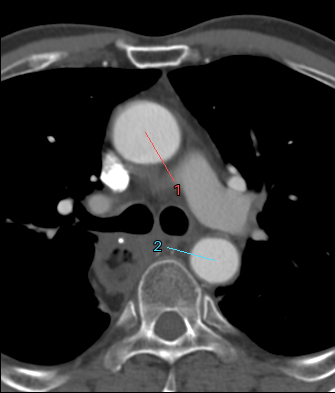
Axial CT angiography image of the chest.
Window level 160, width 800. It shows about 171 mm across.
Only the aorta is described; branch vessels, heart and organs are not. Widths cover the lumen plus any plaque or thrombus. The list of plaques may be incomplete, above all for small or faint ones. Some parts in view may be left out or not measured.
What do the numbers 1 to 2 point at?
1. Patent lumen of the ascending aorta.
2. Patent lumen of the descending thoracic aorta.
No aneurysm, dissection or stenosis here.